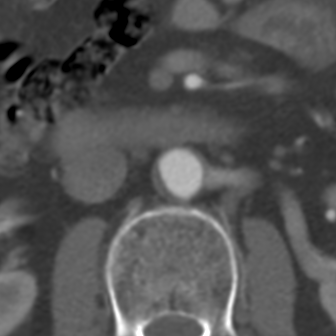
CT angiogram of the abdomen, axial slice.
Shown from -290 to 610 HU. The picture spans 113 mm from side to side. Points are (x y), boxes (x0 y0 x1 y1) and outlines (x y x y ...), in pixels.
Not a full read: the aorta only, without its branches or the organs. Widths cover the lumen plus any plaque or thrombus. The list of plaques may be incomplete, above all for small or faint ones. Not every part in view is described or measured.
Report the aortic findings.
Abdominal aorta: (160 149 203 198)
- finding: single lumen, without aneurysm or stenosis
- size: 17 x 14 mm